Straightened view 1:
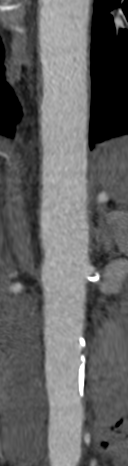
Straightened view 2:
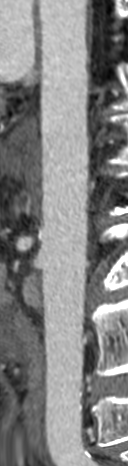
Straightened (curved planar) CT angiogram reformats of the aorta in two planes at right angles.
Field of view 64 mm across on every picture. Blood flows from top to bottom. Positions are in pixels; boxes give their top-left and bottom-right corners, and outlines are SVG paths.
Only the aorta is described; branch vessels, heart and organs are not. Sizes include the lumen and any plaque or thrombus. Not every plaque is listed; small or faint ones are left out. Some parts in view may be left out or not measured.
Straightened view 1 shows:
Aorta from the descending thoracic part to the abdominal part: x1=40 y1=0 x2=89 y2=465
- finding: not aneurysmal, dissected or narrowed
- size: up to about 22 mm wide on this picture
- calcified plaque: (x=81, y=378); (x=82, y=341)
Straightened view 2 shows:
Aorta from the descending thoracic part to the abdominal part: x1=39 y1=0 x2=92 y2=465
- finding: single lumen, without aneurysm or stenosis
- size: greatest width here about 24 mm
- non-calcified wall material: (x=87, y=18)
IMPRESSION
No aneurysm, dissection or stenosis here. Atherosclerosis, with calcified and non-calcified wall material.